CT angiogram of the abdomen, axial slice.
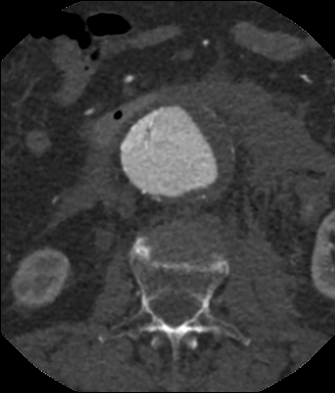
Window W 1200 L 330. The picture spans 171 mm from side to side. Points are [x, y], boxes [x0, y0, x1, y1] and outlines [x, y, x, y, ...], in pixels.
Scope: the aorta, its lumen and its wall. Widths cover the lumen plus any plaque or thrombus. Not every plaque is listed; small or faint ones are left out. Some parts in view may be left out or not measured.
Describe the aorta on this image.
Abdominal aorta outline [174, 102, 180, 102, 186, 107, 206, 106, 230, 133, 235, 150, 235, 160, 230, 177, 217, 192, 199, 201, 182, 202, 170, 198, 156, 199, 151, 194, 144, 193, 123, 172, 119, 147, 127, 131, 152, 110, 172, 105]: aneurysmal dilatation, about 50 mm wide, cut at a slant. Patent lumen: outline [161, 106, 181, 107, 206, 138, 216, 165, 216, 177, 206, 188, 174, 197, 153, 195, 127, 176, 121, 162, 127, 147, 122, 141, 138, 130, 150, 113, 143, 135, 147, 149, 151, 126, 160, 119, 154, 110]. Non-calcified wall material: outline [191, 190, 199, 191, 199, 193, 193, 194, 193, 202, 174, 199], on the posterior side; outline [185, 107, 207, 111, 218, 118, 232, 139, 226, 141, 227, 151, 233, 161, 230, 177, 217, 192, 207, 198, 205, 197, 206, 189, 217, 177, 216, 159, 207, 138, 186, 112], along the left wall. Calcified plaque: [123, 146], on the right side; [133, 128], along the right anterior wall; [146, 146], on the right side; [150, 123], on the right anterior side.